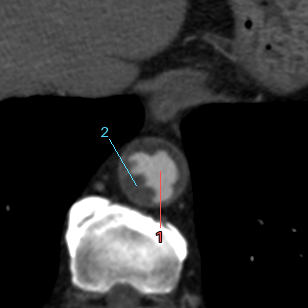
CT angiography of the chest, axial slice.
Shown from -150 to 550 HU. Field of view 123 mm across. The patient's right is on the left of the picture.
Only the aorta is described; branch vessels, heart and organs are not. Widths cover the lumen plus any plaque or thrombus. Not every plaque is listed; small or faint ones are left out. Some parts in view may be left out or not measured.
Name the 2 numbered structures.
1. Contrast-filled lumen of the descending aorta.
2. Wall thickening in the descending aorta.
Non-enhancing wall thickening of the descending aorta.